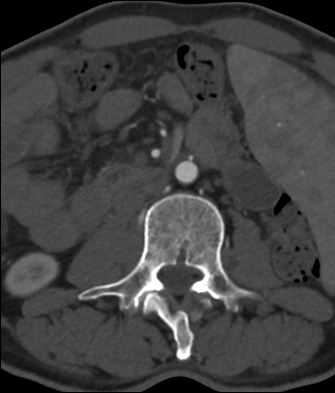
Axial CT angiography image of the abdomen.
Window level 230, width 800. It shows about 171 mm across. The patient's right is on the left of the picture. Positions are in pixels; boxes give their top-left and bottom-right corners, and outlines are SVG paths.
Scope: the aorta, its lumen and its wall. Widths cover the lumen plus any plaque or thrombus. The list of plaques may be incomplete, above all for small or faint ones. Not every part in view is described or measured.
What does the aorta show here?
Abdominal aorta x1=177 y1=162 x2=195 y2=181: unremarkable, measuring 10 by 10 mm.